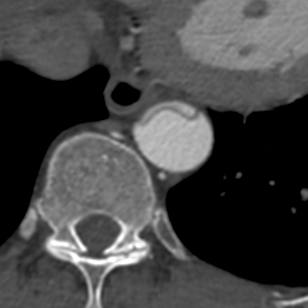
CT angiogram of the chest, axial slice.
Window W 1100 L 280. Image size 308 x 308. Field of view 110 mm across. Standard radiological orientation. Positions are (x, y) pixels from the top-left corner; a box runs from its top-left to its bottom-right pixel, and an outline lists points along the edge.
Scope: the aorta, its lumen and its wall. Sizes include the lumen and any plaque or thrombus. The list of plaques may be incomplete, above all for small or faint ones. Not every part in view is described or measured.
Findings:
Descending aorta (134, 102)-(210, 170): dissected, with a true and a false lumen, diameter about 26 mm. True lumen: (183, 110), on the anterior side. False lumen: (172, 142), near 500 HU.
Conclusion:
Dissection of the descending aorta.